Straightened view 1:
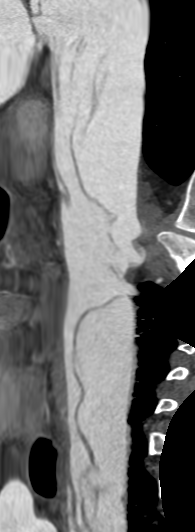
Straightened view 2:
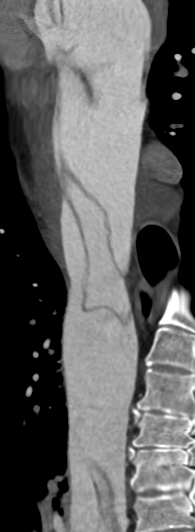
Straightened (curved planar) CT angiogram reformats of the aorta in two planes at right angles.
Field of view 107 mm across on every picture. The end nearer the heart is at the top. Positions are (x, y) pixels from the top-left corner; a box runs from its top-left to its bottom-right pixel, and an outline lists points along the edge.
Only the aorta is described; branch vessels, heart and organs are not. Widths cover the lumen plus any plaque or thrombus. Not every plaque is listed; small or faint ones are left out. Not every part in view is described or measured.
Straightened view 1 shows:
Aorta from the ascending part to the descending thoracic part (25, 0)-(148, 531): part of a dissection that this cut does not show well, only partly in this plane. True lumen: (87, 259), near 330 HU. False lumen: (38, 10); (105, 360); (113, 131).
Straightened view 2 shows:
Aorta from the ascending part to the descending thoracic part outline (38, 0) (139, 0) (151, 23) (151, 47) (141, 75) (147, 103) (134, 188) (131, 248) (124, 274) (137, 340) (124, 447) (126, 531) (67, 528) (70, 423) (62, 343) (71, 282) (61, 239) (62, 189) (53, 152) (56, 90) (52, 67) (41, 39) (23, 18): part of a dissection that this cut does not show well, cut off-center by this plane. True lumen: (107, 290). False lumen: (100, 373); (103, 151).
Impression:
Dissection of the ascending aorta, aortic arch and descending thoracic aorta is only partly shown here. On the whole scan this is Stanford type A; other images show the ascending aorta better.